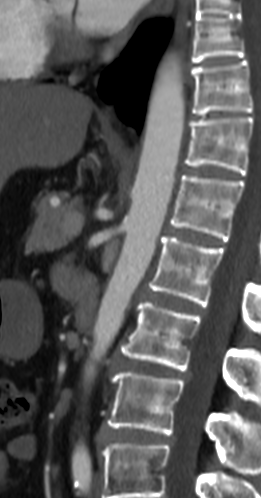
CT angiography of the abdomen, sagittal view.
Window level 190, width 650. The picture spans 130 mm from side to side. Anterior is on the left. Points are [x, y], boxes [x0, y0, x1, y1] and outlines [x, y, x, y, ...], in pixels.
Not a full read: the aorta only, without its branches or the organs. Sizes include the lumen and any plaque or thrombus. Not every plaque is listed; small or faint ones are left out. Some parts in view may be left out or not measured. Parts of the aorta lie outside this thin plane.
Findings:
Aorta from the diaphragm to the abdominal part outline [169, 69, 175, 69, 178, 79, 185, 81, 180, 83, 182, 125, 172, 186, 161, 225, 154, 236, 151, 255, 121, 311, 119, 325, 103, 350, 95, 350, 100, 309, 127, 240, 151, 106]: no aneurysm, dissection or stenosis, up to about 18 mm wide on this picture.
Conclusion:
No aneurysm, dissection or stenosis here.